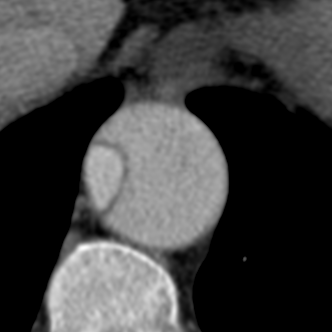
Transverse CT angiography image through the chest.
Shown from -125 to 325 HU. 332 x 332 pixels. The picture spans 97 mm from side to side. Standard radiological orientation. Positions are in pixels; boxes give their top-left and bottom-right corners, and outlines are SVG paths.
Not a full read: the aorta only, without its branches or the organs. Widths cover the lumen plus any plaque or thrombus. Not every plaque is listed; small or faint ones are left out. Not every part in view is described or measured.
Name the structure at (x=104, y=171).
True lumen of the descending thoracic aorta.
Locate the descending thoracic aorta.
x1=86 y1=106 x2=225 y2=247.
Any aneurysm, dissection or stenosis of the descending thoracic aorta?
Dissected, with a true and a false lumen.
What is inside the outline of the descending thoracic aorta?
True lumen: outline M93 145L120 147L122 160L132 163L124 168L122 178L131 169L137 174L131 177L133 187H121L100 208L91 201L86 182V157Z, on the right side. False lumen: (x=171, y=205), about 150 HU.
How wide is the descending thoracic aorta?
Diameter about 41 mm.